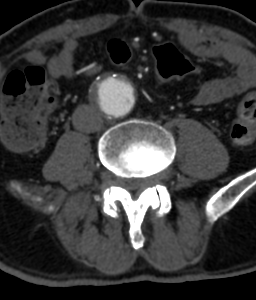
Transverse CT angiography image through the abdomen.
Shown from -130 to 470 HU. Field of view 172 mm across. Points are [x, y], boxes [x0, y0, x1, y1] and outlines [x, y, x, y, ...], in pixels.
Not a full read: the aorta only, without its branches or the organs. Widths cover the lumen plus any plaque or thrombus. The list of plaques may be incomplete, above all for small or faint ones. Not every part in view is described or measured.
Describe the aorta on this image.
[{"segment": "abdominal aorta", "location": "[89, 72, 135, 116]", "finding": "aneurysm", "size": "diameter about 30 mm", "patent lumen": "[115, 97]", "non-calcified wall material": "outline [106, 72, 110, 73, 109, 76, 97, 84, 98, 103, 101, 109, 101, 111, 99, 111, 91, 101, 90, 88, 91, 85, 98, 80, 100, 75], on the right side"}]